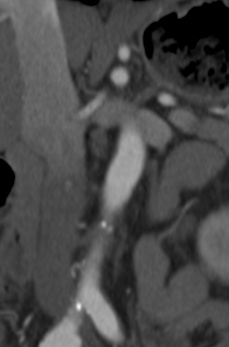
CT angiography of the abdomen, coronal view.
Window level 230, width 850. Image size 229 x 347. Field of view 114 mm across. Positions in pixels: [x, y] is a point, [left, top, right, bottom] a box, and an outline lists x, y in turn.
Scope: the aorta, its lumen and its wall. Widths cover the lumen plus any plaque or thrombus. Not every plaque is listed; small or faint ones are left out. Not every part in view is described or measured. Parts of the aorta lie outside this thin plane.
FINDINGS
Abdominal aorta outline [126, 126, 133, 126, 139, 131, 143, 141, 142, 170, 124, 203, 120, 208, 114, 210, 108, 219, 109, 228, 103, 228, 99, 225, 99, 221, 105, 218, 107, 212, 104, 205, 106, 175, 117, 153, 121, 134]: no aneurysm, dissection or stenosis, up to about 16 mm wide on this picture.
Abdominal aorta outline [85, 274, 92, 274, 95, 286, 112, 315, 88, 315, 87, 313, 65, 315, 68, 309, 74, 308, 72, 299, 80, 293]: single lumen, without aneurysm or stenosis, cut off-center by this plane. Lumen: [93, 301], about 340 HU. Wall calcification: [78, 306].
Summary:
No aneurysm, dissection or stenosis here. Atherosclerosis, with aortic wall calcification.